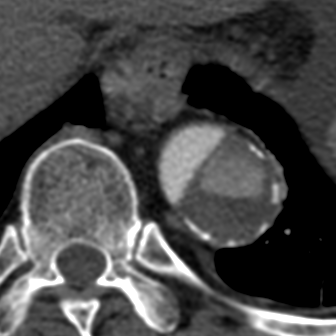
Axial CT angiogram image of the chest.
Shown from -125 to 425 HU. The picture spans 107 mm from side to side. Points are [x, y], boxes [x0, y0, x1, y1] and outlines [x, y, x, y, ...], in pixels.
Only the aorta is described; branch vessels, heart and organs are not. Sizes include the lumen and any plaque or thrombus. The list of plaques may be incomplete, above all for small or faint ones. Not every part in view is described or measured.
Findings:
Descending aorta [159, 125, 277, 245]: dissection, with two lumens, 42 x 34 mm. True lumen: outline [191, 125, 216, 125, 225, 136, 187, 184, 179, 203, 172, 204, 159, 178, 161, 151, 174, 133], along the right anterior wall. False lumen: [233, 178], on the left anterior side, near 120 HU. Non-calcified plaque or thrombus: [225, 215], on the left posterior side.
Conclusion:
Dissection of the descending aorta.